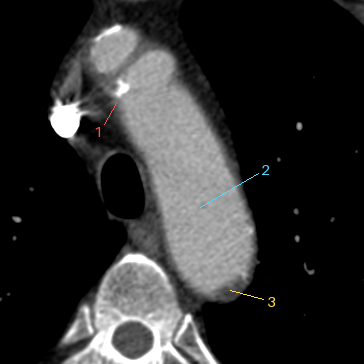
Transverse CT angiogram image through the upper chest.
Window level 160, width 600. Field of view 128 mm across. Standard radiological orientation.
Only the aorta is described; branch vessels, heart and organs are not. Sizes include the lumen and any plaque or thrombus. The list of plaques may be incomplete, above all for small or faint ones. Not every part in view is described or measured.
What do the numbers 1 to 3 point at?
1. Wall calcification in the aortic arch.
2. Patent lumen of the aortic arch.
3. Non-calcified wall material in the aortic arch.
No aneurysm, dissection or stenosis here. Atherosclerosis, with calcified plaque and non-calcified plaque or thrombus.